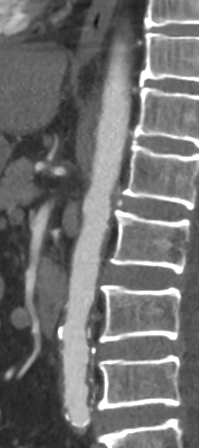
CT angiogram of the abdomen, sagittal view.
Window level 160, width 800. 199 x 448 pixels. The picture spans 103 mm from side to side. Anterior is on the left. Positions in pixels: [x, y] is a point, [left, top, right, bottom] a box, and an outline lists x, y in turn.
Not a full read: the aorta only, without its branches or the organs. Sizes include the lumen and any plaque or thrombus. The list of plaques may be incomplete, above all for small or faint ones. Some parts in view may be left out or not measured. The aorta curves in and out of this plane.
FINDINGS
Aorta from the diaphragm to the abdominal part outline [115, 56, 123, 60, 129, 109, 126, 150, 109, 196, 107, 246, 94, 284, 98, 315, 91, 323, 90, 374, 96, 411, 89, 421, 68, 426, 56, 377, 61, 376, 56, 374, 57, 329]: no aneurysm, dissection or stenosis, only partly in this plane. Non-calcified plaque or thrombus: outline [58, 340, 63, 342, 61, 373, 56, 367, 56, 357, 59, 352, 57, 350]; outline [94, 299, 97, 301, 97, 307, 94, 310, 96, 315, 91, 327, 86, 323]; [104, 245]. Wall calcification: [60, 331]; [93, 350].
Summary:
No aneurysm, dissection or stenosis here. Atherosclerosis, with calcified plaque and non-calcified plaque or thrombus.